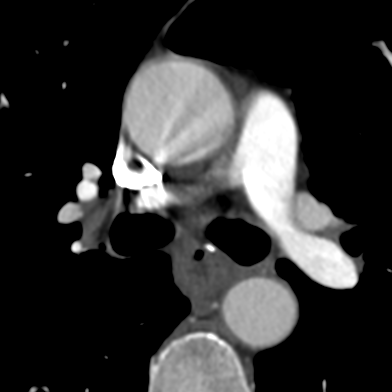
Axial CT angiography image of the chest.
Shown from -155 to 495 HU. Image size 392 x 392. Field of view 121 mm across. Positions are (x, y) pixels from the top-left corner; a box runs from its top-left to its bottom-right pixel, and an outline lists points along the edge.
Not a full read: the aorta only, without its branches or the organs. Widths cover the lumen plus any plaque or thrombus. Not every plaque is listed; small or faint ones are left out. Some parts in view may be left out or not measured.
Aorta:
Ascending aorta outline (170, 57) (190, 60) (208, 70) (229, 95) (233, 110) (233, 123) (222, 143) (187, 163) (174, 163) (161, 152) (142, 150) (123, 125) (123, 111) (134, 78) (146, 66) (165, 62): no aneurysm, dissection or stenosis, 34 x 32 mm. Contrast-filled lumen: about 300 HU.
Descending thoracic aorta outline (249, 279) (270, 279) (294, 301) (292, 325) (274, 343) (246, 343) (225, 320) (225, 297) (233, 287): single lumen, without aneurysm or stenosis, measuring 22 by 20 mm.
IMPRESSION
No aneurysm, dissection or stenosis here.